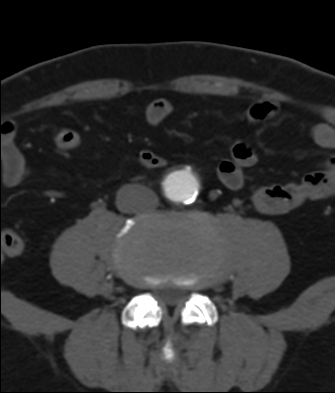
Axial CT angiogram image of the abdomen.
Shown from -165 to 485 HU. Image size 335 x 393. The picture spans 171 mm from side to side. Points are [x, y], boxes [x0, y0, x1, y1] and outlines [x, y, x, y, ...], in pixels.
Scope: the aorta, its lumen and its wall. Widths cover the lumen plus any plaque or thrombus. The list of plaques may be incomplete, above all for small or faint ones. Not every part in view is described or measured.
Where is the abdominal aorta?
[164, 170, 198, 205].
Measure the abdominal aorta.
Measuring 19 by 16 mm.
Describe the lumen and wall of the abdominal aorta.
Patent lumen: about 310 HU. Wall calcification: [190, 200], along the left posterior wall.
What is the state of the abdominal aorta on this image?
No aneurysm, dissection or stenosis.